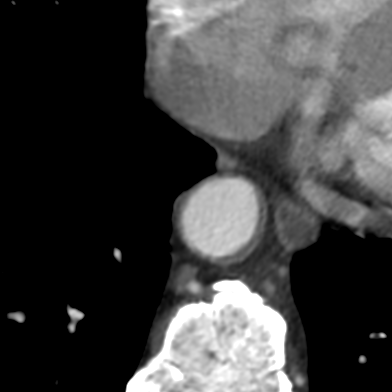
CT angiogram of the chest, axial slice.
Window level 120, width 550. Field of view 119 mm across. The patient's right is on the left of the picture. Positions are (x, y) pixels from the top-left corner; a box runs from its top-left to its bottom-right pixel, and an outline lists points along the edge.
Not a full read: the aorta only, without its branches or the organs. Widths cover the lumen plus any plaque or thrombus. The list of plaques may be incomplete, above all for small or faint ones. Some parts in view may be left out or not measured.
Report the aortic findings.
Descending thoracic aorta: outline (226, 179) (238, 179) (252, 189) (256, 230) (252, 241) (238, 255) (209, 259) (198, 255) (184, 241) (180, 212) (198, 188)
- finding: single lumen, without aneurysm or stenosis
- size: measuring 26 by 23 mm